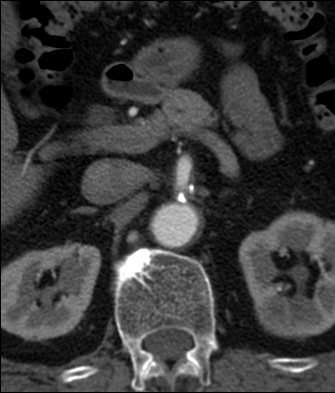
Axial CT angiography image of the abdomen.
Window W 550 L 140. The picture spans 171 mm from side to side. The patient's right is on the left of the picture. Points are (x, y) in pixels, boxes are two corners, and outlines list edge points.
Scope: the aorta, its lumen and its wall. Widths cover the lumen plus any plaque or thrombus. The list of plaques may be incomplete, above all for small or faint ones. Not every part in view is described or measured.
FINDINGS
Abdominal aorta outline (170, 200) (194, 204) (202, 215) (201, 236) (188, 247) (169, 248) (160, 244) (153, 236) (152, 215) (160, 204): mild dilatation, measuring 28 by 25 mm. Lumen: outline (172, 204) (179, 206) (186, 204) (194, 211) (197, 218) (195, 230) (181, 245) (166, 245) (156, 237) (153, 231) (152, 224) (155, 216) (162, 208). Non-calcified plaque or thrombus: (196, 236), on the left side.
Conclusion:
Mild dilatation of the abdominal aorta. Non-calcified plaque or thrombus.